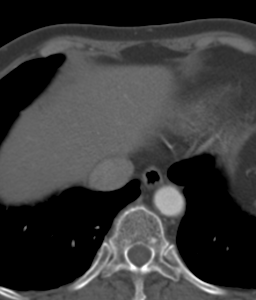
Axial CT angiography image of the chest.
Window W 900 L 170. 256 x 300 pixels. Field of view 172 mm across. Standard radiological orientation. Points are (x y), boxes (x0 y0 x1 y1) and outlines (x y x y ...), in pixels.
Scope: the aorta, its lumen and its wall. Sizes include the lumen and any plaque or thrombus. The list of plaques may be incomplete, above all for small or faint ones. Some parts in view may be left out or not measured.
Findings:
Descending thoracic aorta (154 186 183 215): single lumen, without aneurysm or stenosis, measuring 21 by 18 mm.
Impression:
No aneurysm, dissection or stenosis here.